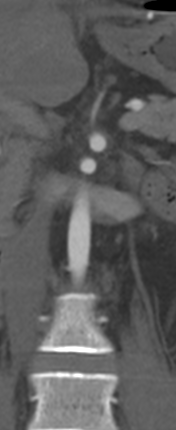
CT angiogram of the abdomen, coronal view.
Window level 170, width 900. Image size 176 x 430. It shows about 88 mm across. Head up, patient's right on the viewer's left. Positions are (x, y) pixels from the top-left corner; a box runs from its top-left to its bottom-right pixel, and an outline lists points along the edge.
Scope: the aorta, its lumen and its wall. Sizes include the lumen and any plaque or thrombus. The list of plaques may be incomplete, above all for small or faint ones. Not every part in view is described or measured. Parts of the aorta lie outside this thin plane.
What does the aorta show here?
Abdominal aorta outline (79, 200) (84, 200) (88, 215) (88, 243) (83, 268) (81, 271) (74, 271) (70, 265) (69, 237) (70, 224): no aneurysm, dissection or stenosis, greatest width here about 10 mm.